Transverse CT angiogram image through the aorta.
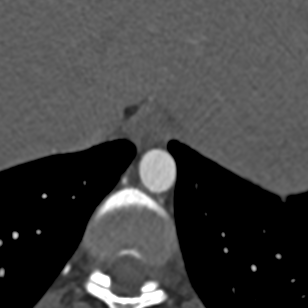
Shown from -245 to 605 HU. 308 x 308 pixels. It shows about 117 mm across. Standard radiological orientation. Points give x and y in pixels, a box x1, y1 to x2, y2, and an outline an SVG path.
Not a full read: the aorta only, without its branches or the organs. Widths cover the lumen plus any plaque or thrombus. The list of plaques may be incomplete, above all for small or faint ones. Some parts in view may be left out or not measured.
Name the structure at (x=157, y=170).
Contrast-filled lumen of the aorta.
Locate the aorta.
x1=141 y1=150 x2=173 y2=190.
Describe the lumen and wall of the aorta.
Contrast-filled lumen: about 370 HU.
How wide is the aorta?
Short axis about 13 mm (oblique cut).
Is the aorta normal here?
Not aneurysmal, dissected or narrowed.